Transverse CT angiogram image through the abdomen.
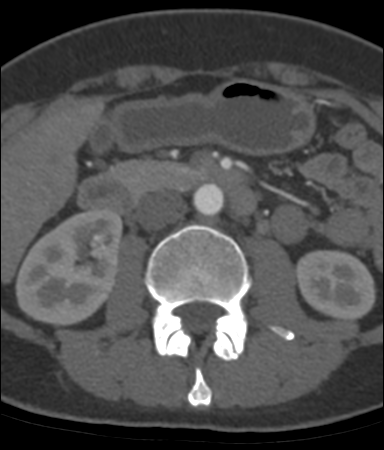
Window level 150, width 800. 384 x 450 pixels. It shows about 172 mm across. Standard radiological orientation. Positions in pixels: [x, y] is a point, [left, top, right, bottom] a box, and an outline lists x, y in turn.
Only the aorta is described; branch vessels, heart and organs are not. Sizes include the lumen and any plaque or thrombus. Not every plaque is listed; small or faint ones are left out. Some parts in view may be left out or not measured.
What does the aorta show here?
Abdominal aorta outline [205, 185, 214, 185, 221, 192, 221, 206, 212, 213, 203, 212, 195, 203, 195, 194]: unremarkable, 13 x 12 mm. Contrast-filled lumen: about 300 HU.